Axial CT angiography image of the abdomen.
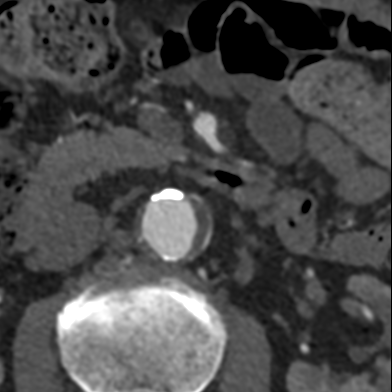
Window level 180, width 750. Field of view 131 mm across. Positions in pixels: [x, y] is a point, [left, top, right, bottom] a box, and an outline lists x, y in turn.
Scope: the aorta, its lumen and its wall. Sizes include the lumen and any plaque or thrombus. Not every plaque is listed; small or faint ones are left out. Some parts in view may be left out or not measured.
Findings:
Abdominal aorta outline [165, 187, 198, 197, 211, 214, 209, 242, 187, 258, 164, 260, 148, 252, 136, 240, 136, 216, 140, 208]: wall thickened by plaque or thrombus, with at most mild narrowing of the lumen, 26 x 24 mm. Contrast-filled lumen: outline [161, 201, 186, 201, 193, 210, 195, 232, 187, 252, 179, 258, 160, 255, 142, 236, 146, 206, 151, 204, 157, 209], taking 55% of the vessel's area, about 320 HU. Non-calcified plaque or thrombus: outline [185, 193, 193, 195, 192, 201, 204, 203, 211, 214, 211, 225, 201, 248, 192, 255, 188, 250, 196, 232, 196, 220, 190, 202, 184, 199], on the left side. Wall calcification: [167, 193], along the anterior wall.
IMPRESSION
Wall thickening (plaque or thrombus) of the abdominal aorta. Aortic wall calcification.